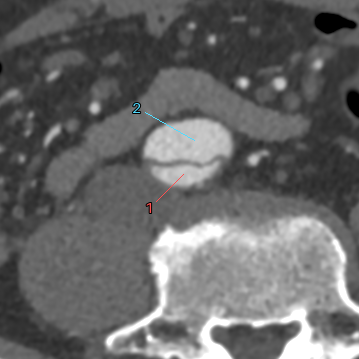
Transverse CT angiogram image through the abdomen.
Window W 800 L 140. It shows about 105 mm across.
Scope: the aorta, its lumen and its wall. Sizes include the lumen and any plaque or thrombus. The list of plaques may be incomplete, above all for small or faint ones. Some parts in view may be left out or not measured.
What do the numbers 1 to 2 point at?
1. True lumen of the abdominal aorta.
2. False lumen of the abdominal aorta.
Dissection of the abdominal aorta.